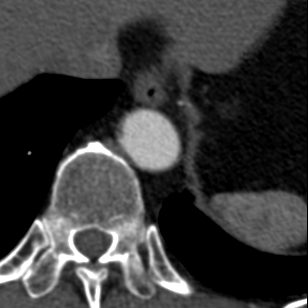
Axial CT angiography image of the chest.
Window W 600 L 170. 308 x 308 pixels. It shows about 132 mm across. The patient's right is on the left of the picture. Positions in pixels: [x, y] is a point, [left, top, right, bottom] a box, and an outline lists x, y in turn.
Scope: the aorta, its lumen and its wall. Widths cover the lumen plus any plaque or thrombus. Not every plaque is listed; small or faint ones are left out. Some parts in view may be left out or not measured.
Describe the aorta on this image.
Descending aorta: outline [133, 110, 146, 110, 160, 115, 176, 134, 176, 156, 166, 166, 141, 166, 119, 141, 119, 121]
- finding: single lumen, without aneurysm or stenosis
- size: short axis about 22 mm (oblique cut)
- non-calcified wall material: outline [128, 112, 133, 114, 126, 117, 123, 137, 119, 137, 117, 126], on the right anterior side